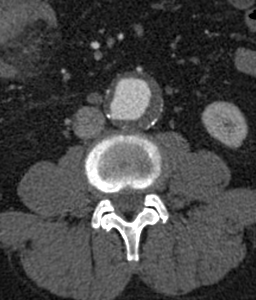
Transverse CT angiogram image through the abdomen.
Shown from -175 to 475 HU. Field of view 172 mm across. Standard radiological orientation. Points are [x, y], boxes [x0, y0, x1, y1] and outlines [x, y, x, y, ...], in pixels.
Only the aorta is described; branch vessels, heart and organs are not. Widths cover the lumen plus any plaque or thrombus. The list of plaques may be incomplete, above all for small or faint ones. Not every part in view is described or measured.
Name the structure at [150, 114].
Non-calcified wall material in the abdominal aorta.
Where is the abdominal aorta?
[105, 73, 163, 131].
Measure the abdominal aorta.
Diameter about 40 mm.
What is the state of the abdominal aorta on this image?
Aneurysmal.
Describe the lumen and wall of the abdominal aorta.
Patent lumen: [131, 99], near 280 HU. Non-calcified wall material: [150, 114], around most of the circumference, about 40 HU. Calcified plaque: [152, 123], on the left posterior side.